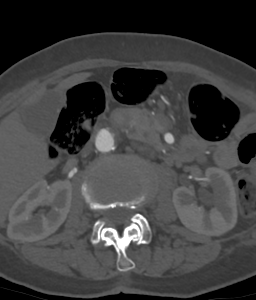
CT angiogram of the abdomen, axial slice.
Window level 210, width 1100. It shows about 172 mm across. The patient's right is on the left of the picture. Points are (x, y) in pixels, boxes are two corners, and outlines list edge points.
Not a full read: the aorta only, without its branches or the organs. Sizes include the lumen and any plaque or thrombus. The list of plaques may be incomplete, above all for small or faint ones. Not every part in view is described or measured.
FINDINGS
Abdominal aorta (96, 131)-(112, 150): single lumen, without aneurysm or stenosis, measuring 14 by 11 mm.
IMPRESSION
No aneurysm, dissection or stenosis here.